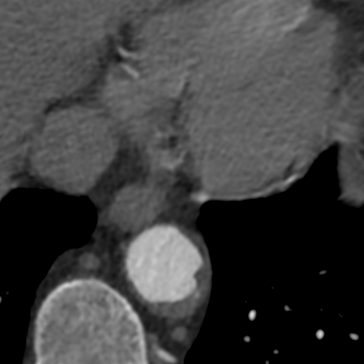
Transverse CT angiography image through the chest.
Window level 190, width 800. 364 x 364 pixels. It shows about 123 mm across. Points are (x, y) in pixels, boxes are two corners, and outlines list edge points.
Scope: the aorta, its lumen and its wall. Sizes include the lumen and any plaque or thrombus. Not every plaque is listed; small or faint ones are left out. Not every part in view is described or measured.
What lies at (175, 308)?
Non-calcified wall material in the descending thoracic aorta.
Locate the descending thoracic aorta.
Outline (156, 226) (187, 228) (201, 240) (206, 251) (208, 284) (204, 296) (192, 310) (181, 315) (164, 315) (153, 310) (134, 293) (128, 281) (126, 258) (130, 244).
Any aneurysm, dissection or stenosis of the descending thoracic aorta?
Not aneurysmal, dissected or narrowed.
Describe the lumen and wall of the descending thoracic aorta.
Patent lumen: outline (156, 226) (175, 228) (189, 240) (201, 258) (193, 273) (195, 287) (180, 300) (151, 302) (128, 277) (126, 258) (130, 244). Non-calcified wall material: (175, 308), on the posterior side; (195, 241), on the left anterior side; (201, 277), on the left side.
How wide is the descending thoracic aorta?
About 30 mm across.